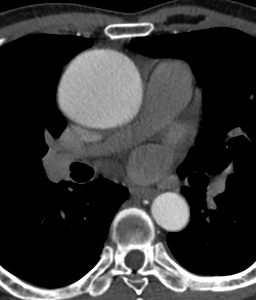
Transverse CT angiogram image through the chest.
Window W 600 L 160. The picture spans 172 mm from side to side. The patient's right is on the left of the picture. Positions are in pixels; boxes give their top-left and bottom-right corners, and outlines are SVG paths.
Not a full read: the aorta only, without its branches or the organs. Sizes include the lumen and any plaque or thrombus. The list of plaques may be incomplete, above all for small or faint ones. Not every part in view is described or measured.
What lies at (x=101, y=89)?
Patent lumen of the ascending aorta.
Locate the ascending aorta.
Outline M91 50L116 51L127 58L139 74L141 102L137 112L124 123L104 128L86 126L72 119L60 106L59 87L63 75L78 56Z.
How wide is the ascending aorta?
56 x 53 mm.
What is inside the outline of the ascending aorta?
Patent lumen: near 250 HU.
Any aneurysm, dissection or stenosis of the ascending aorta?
Aneurysmal.
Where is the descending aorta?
Outline M165 192H176L188 204L187 222L178 230H168L162 227L152 216L151 206L153 200L158 195Z.
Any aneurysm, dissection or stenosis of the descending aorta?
No aneurysm, dissection or stenosis.
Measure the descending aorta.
Measuring 28 by 25 mm.
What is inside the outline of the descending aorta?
Patent lumen: near 330 HU.